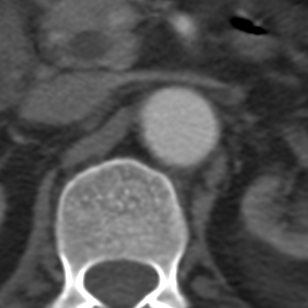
Axial CT angiography image of the abdomen.
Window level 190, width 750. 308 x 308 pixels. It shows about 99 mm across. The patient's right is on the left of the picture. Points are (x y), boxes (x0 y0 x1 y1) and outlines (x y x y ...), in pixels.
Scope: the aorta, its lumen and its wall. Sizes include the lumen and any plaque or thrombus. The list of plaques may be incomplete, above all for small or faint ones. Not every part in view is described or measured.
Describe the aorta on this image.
Abdominal aorta: (143 88 215 164)
- finding: single lumen, without aneurysm or stenosis
- size: about 24 mm across
- contrast-filled lumen: near 280 HU